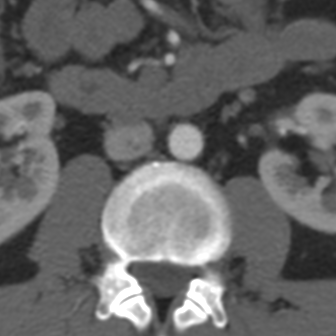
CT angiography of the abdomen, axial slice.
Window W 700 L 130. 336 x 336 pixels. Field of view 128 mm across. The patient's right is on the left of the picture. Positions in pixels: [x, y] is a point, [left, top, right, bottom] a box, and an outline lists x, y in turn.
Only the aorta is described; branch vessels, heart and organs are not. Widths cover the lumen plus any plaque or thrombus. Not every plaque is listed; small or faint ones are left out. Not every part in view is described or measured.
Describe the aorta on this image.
Abdominal aorta outline [178, 126, 188, 126, 199, 133, 201, 148, 193, 157, 182, 158, 170, 147, 170, 137]: normal, 13 x 12 mm. Patent lumen: near 260 HU.